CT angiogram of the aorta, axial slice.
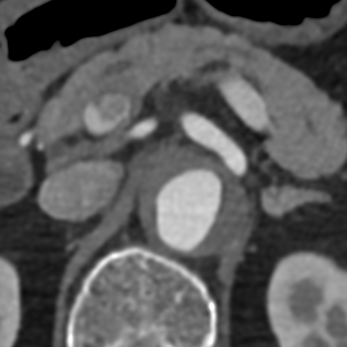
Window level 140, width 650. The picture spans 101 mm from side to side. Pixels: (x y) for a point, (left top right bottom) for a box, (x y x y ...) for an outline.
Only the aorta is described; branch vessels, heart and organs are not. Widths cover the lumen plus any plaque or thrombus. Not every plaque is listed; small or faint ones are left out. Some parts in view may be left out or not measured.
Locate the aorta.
Outline (183 154 202 154 230 172 235 177 242 210 242 226 237 235 216 252 202 256 163 252 146 240 142 226 146 173 158 163).
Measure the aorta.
31 x 29 mm.
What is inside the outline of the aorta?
Patent lumen: outline (195 170 211 172 219 180 219 205 205 235 191 249 179 249 165 242 158 231 158 195 172 179), 45% of the cross-section, near 320 HU. Wall thickening: (226 224), nearly circumferential.
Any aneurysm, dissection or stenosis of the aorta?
Non-enhancing wall thickening beside the lumen.